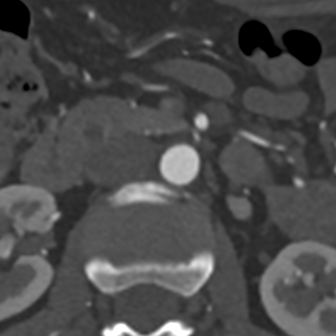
Axial CT angiography image of the abdomen.
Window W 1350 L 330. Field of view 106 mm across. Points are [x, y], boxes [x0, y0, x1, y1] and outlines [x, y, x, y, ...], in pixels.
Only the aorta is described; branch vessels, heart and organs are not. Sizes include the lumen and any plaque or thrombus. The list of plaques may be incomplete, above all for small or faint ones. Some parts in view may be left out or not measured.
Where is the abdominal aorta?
[161, 145, 198, 184].
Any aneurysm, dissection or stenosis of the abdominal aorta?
Unremarkable.
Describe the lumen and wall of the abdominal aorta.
Lumen: near 630 HU.
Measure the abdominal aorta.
13 x 12 mm.